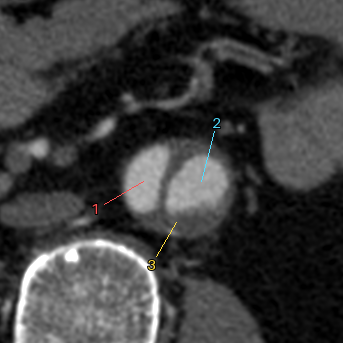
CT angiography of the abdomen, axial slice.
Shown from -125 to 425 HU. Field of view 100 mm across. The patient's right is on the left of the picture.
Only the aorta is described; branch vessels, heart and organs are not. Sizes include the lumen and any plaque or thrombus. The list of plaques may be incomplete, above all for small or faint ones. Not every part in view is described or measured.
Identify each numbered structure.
1. True lumen of the abdominal aorta.
2. False lumen of the abdominal aorta.
3. Non-calcified plaque or thrombus in the abdominal aorta.
Dissection of the abdominal aorta.